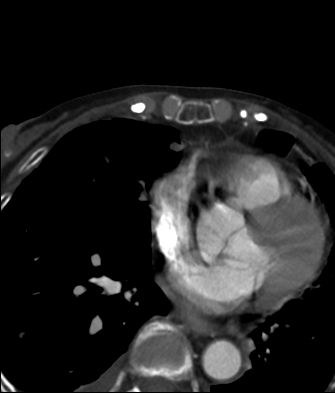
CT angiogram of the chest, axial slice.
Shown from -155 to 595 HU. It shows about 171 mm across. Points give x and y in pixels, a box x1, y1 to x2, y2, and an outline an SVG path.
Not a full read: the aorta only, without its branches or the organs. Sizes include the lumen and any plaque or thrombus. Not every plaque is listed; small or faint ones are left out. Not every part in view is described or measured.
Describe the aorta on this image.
Descending thoracic aorta x1=204 y1=342 x2=239 y2=378: no aneurysm, dissection or stenosis, 19 x 18 mm.